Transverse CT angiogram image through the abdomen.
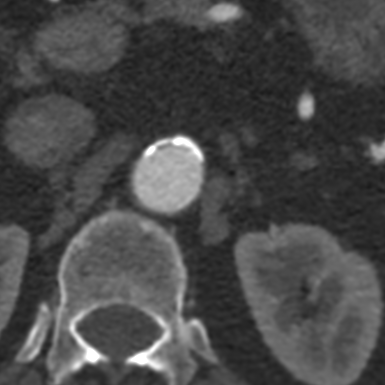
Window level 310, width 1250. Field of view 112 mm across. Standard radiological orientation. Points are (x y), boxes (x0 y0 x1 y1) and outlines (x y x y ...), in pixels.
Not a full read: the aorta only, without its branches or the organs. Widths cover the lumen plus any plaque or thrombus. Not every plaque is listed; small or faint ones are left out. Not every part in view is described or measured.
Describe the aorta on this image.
Abdominal aorta: (132 138 202 213)
- finding: no aneurysm, dissection or stenosis
- size: about 22 mm across
- lumen: outline (165 147 174 147 202 168 200 192 184 208 172 213 146 208 132 189 134 164 139 159 157 158), about 520 HU
- wall calcification: (178 141), on the anterior side